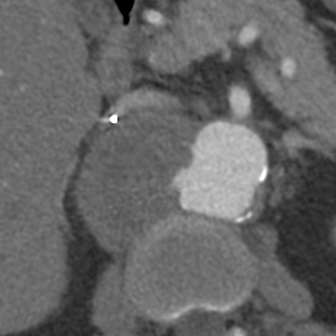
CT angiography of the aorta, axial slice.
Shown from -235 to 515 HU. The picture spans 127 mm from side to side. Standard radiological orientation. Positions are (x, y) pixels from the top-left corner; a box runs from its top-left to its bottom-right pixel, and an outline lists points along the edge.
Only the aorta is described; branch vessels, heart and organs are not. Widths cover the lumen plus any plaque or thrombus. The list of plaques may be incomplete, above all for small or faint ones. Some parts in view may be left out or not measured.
Findings:
Aorta (78, 114)-(269, 239): aneurysmal dilatation, measuring 74 by 46 mm. Patent lumen: (226, 179), on the left side. Non-calcified plaque or thrombus: outline (142, 114) (166, 114) (188, 126) (206, 119) (211, 122) (198, 133) (191, 148) (192, 164) (183, 168) (173, 180) (180, 192) (183, 211) (170, 216) (169, 223) (161, 225) (159, 231) (154, 227) (148, 237) (119, 239) (94, 227) (79, 205) (79, 163) (88, 146) (110, 124), along the right wall; outline (199, 212) (222, 219) (231, 217) (232, 220) (228, 223) (206, 223) (198, 220), on the left posterior side; outline (260, 184) (267, 185) (262, 199) (252, 211) (241, 216) (240, 213) (250, 205) (254, 187), on the left side. Wall calcification: (263, 175), on the left side.
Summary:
Aneurysm of the aorta. Calcified plaque and non-calcified plaque or thrombus.